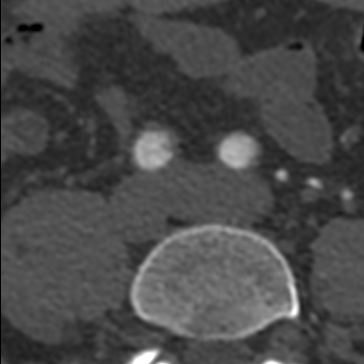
Axial CT angiography image of the lower abdomen.
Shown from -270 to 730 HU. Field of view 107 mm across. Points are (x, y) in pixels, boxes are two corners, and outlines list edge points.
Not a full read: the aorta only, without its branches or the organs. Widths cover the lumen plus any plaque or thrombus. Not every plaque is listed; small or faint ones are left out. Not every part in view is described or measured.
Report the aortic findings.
Right iliac artery: outline (147, 131) (156, 131) (168, 141) (168, 160) (154, 169) (144, 169) (135, 160) (135, 143)
- finding: no aneurysm, dissection or stenosis
- size: short axis about 10 mm (oblique cut)
Left iliac artery: outline (227, 138) (243, 138) (253, 146) (253, 155) (243, 167) (229, 167) (220, 158) (220, 145)
- finding: not aneurysmal, dissected or narrowed
- size: short axis about 9 mm (oblique cut)